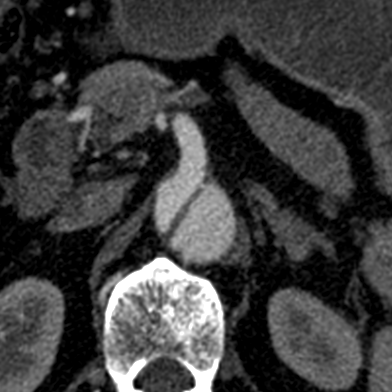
Transverse CT angiogram image through the aorta.
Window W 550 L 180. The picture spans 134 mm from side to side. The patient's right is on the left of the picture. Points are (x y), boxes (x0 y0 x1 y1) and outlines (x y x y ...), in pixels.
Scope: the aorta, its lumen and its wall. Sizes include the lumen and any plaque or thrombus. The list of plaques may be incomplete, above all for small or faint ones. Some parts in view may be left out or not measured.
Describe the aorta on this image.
Aorta (154 150 234 258): dissection, with two lumens, measuring 36 by 25 mm. True lumen: outline (186 150 204 156 205 175 191 199 175 215 169 229 161 231 154 216 156 190 163 181 174 176), along the right anterior wall, near 270 HU. False lumen: outline (209 186 216 187 226 197 230 205 226 215 234 219 234 232 228 246 217 257 186 258 182 248 172 244 172 238 201 192), along the left posterior wall, about 230 HU.